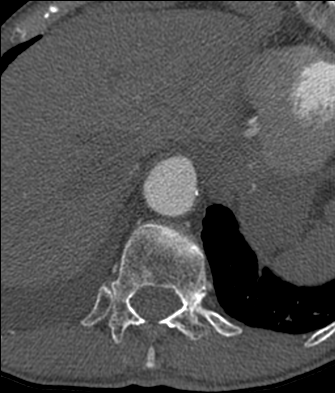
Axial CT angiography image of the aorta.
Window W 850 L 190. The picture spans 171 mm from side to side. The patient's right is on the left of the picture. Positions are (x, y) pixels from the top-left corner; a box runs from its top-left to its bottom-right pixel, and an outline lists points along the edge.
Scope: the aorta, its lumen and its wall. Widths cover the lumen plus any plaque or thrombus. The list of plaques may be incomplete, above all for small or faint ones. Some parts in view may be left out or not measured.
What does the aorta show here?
Aorta (144, 156)-(197, 215): mild dilatation, 31 x 27 mm. Calcified plaque: (196, 193), along the left wall.